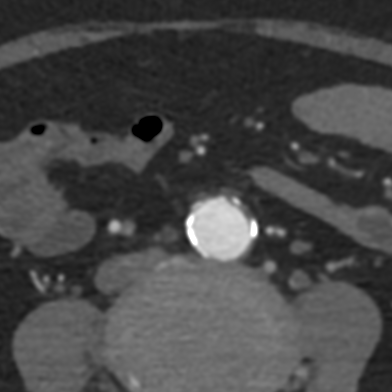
Axial CT angiogram image of the abdomen.
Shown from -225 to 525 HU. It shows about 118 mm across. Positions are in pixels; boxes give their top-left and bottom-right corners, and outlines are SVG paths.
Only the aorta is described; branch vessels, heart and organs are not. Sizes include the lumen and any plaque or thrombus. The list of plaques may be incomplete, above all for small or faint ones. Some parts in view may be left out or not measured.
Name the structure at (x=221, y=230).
Contrast-filled lumen of the abdominal aorta.
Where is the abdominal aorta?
x1=186 y1=199 x2=257 y2=258.
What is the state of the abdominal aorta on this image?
Single lumen, without aneurysm or stenosis.
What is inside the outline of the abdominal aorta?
Contrast-filled lumen: outline M209 199H225L248 222L250 242L238 256H209L195 235V213Z, near 370 HU. Wall calcification: (x=193, y=239), on the right side; (x=254, y=230), along the left wall.
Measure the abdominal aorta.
21 x 18 mm.